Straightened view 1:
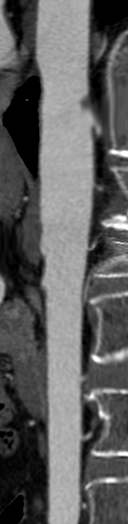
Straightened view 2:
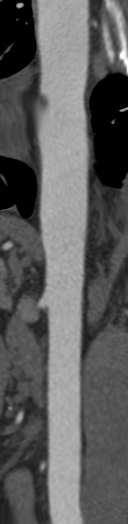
Straightened (curved planar) CT angiogram reformats of the aorta in two planes at right angles.
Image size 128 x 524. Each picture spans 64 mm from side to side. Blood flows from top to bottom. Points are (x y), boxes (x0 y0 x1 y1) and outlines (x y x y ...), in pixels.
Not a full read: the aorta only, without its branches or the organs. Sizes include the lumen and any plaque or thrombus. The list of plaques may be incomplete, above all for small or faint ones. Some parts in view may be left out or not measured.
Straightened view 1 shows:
Aorta from the descending thoracic part to the abdominal part: (37 0 92 523)
- finding: single lumen, without aneurysm or stenosis
- size: up to about 26 mm wide on this picture
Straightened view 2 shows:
Aorta from the descending thoracic part to the abdominal part: (38 0 87 523)
- finding: no aneurysm, dissection or stenosis
- size: up to about 24 mm wide on this picture
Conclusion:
No aneurysm, dissection or stenosis here.